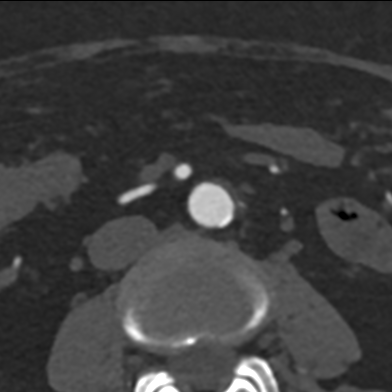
Transverse CT angiography image through the abdomen.
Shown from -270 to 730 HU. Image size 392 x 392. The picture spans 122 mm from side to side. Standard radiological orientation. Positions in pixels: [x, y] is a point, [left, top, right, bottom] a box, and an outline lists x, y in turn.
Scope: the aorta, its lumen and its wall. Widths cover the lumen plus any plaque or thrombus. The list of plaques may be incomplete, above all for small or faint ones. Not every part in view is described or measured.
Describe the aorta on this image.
Abdominal aorta: [190, 185, 232, 225]
- finding: no aneurysm, dissection or stenosis
- size: 15 x 12 mm
- calcified plaque: [227, 219], on the left posterior side